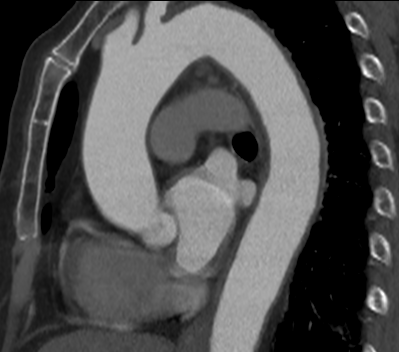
Oblique sagittal (candy-cane) CT angiogram reformat of the thoracic aorta.
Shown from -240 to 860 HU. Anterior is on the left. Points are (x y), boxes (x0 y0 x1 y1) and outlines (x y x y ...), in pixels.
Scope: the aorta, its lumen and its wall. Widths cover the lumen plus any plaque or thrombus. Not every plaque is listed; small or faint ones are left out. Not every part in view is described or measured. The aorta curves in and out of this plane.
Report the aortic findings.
Aorta from the ascending part to the descending thoracic part: outline (184 1 223 1 261 23 296 68 323 130 320 206 251 351 212 351 209 338 228 263 269 166 263 123 243 86 211 59 193 61 147 120 144 147 153 179 87 179 85 171 84 135 101 40 128 13 172 10)
- finding: no dissection or stenosis seen
- non-calcified wall material: outline (184 1 199 1 200 4 182 11 163 24 161 16 164 15 167 18 173 8); outline (214 1 223 1 233 5 236 10 217 6 213 4); outline (317 128 321 130 323 146 327 153 323 168 324 182 320 193 320 206 306 231 307 220 315 206 319 182)